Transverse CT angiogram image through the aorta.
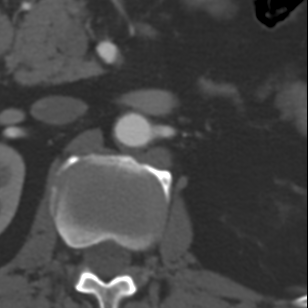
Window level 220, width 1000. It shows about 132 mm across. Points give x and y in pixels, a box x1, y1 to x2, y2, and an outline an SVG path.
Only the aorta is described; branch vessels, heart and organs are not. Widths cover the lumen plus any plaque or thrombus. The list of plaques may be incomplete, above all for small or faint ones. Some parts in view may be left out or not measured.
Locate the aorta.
x1=115 y1=114 x2=153 y2=146.
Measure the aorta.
Measuring 17 by 14 mm.
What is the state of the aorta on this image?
Not aneurysmal, dissected or narrowed.
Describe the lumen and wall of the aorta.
Lumen: near 370 HU.